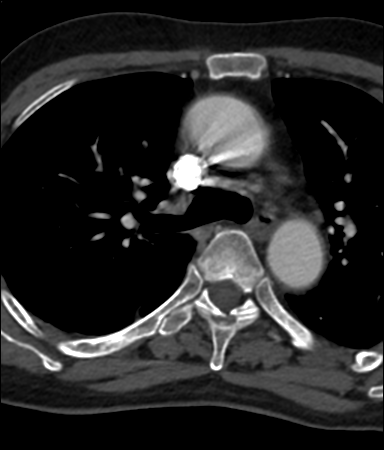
CT angiogram of the chest, axial slice.
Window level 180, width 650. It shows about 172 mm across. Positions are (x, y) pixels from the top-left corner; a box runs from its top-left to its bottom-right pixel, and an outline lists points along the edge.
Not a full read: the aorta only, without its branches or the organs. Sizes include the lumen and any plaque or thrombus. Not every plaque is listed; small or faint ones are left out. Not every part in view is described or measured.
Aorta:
Ascending aorta outline (212, 96) (228, 96) (248, 105) (264, 130) (263, 149) (249, 164) (228, 165) (225, 162) (204, 162) (200, 158) (198, 144) (191, 136) (188, 114) (201, 99): single lumen, without aneurysm or stenosis, short axis about 30 mm (oblique cut).
Descending aorta outline (289, 221) (304, 221) (310, 224) (320, 246) (320, 269) (305, 285) (287, 284) (270, 266) (270, 243) (275, 232): no aneurysm, dissection or stenosis, about 24 mm wide, cut at a slant.
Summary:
No aneurysm, dissection or stenosis here.